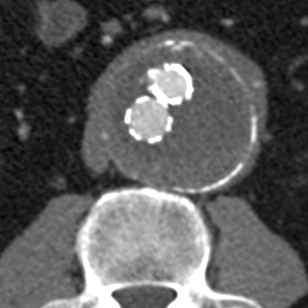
Axial CT angiography image of the abdomen.
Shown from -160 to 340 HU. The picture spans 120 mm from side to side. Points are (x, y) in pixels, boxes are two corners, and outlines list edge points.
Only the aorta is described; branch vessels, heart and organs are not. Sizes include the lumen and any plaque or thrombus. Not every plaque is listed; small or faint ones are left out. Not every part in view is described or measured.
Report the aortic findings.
Abdominal aorta: (100, 38)-(256, 192)
- finding: aneurysm
- size: diameter about 59 mm
- lumen: outline (147, 100) (159, 103) (166, 110) (166, 116) (163, 117) (165, 129) (161, 133) (143, 135) (129, 124) (133, 118) (131, 109), on the right side; outline (161, 67) (182, 76) (185, 81) (183, 97) (169, 97) (148, 81) (160, 73), on the anterior side
- non-calcified plaque or thrombus: outline (162, 47) (166, 47) (168, 52) (189, 47) (197, 55) (205, 50) (216, 55) (240, 81) (249, 100) (249, 143) (244, 157) (228, 173) (199, 188) (183, 188) (180, 185) (165, 187) (140, 178) (116, 157) (109, 142) (104, 113) (107, 88) (124, 64) (147, 50)
Bright stent struts ring the lumen.